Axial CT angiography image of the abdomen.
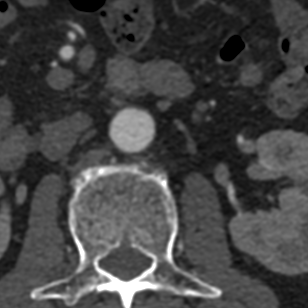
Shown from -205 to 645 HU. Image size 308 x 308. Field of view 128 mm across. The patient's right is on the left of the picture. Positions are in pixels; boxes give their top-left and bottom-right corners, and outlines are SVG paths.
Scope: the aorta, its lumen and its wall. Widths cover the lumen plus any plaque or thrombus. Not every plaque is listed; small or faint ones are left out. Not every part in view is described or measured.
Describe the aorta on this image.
[{"segment": "abdominal aorta", "location": "x1=110 y1=109 x2=153 y2=150", "finding": "no aneurysm, dissection or stenosis", "size": "measuring 18 by 17 mm"}]